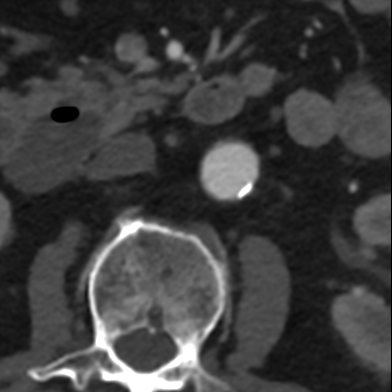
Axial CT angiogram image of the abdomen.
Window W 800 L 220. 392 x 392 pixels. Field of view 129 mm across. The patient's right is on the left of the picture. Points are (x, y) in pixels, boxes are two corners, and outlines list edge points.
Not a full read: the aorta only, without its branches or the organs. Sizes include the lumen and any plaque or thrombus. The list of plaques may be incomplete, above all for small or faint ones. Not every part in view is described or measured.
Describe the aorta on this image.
Abdominal aorta (203, 144)-(255, 198): not aneurysmal, dissected or narrowed, diameter about 18 mm. Contrast-filled lumen: near 330 HU. Calcified plaque: (245, 190), on the left posterior side.